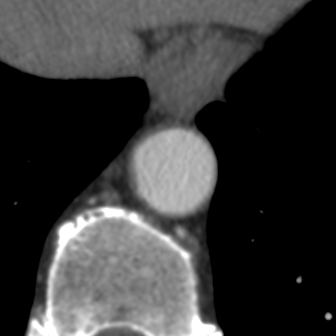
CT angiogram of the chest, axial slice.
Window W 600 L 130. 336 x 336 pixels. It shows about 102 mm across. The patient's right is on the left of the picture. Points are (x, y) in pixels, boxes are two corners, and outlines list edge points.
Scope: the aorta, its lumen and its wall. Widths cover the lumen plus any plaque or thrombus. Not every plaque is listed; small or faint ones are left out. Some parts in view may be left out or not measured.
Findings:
Descending aorta (125, 130)-(213, 217): not aneurysmal, dissected or narrowed, about 27 mm across. Non-calcified plaque or thrombus: outline (129, 156) (133, 158) (138, 184) (136, 196) (125, 181) (125, 159), on the right side.
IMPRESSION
No aneurysm, dissection or stenosis here. Atherosclerosis, with non-calcified plaque or thrombus.